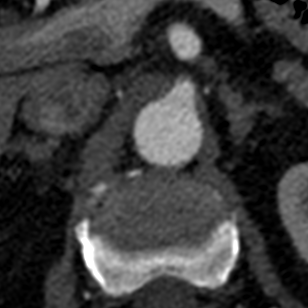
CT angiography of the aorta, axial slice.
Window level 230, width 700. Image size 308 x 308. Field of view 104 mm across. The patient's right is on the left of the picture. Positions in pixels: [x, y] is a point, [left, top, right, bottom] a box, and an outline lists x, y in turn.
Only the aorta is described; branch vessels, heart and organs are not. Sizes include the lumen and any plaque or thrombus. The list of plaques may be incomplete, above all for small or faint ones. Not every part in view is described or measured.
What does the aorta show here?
Aorta [137, 95, 199, 163]: not aneurysmal, dissected or narrowed, diameter about 22 mm.